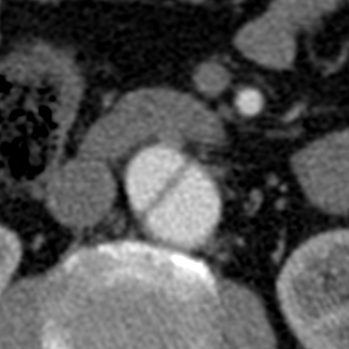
Axial CT angiography image of the abdomen.
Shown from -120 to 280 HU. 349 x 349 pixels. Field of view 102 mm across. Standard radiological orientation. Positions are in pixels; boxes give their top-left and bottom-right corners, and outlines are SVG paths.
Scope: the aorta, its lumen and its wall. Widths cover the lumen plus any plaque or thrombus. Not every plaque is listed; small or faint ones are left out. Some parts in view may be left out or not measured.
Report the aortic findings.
Abdominal aorta outline M151 146L172 148L214 183L218 218L212 231L195 246L170 251L146 227L144 216L130 200V162Z: dissection, 32 x 23 mm. True lumen: outline M151 146L172 148L184 158V163L145 209H137L127 192V172L130 162Z, along the right anterior wall. False lumen: outline M195 167L214 183L218 218L199 244L175 248L146 227V213Z, along the left posterior wall, near 190 HU.